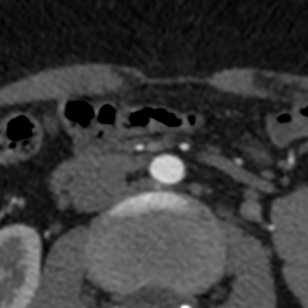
CT angiogram of the abdomen, axial slice.
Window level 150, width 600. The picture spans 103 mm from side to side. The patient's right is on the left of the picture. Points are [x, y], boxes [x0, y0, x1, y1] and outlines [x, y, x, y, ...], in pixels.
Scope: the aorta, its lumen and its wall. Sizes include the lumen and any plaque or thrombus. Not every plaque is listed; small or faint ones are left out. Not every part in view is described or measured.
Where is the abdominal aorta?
Outline [159, 157, 174, 157, 182, 165, 182, 175, 175, 182, 161, 182, 153, 174, 153, 163].
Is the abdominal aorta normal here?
Normal.
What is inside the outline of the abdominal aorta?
Contrast-filled lumen: near 320 HU.
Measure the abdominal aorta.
10 x 9 mm.